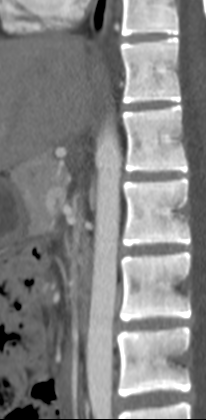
Sagittal CT angiography reformat of the abdominal aorta.
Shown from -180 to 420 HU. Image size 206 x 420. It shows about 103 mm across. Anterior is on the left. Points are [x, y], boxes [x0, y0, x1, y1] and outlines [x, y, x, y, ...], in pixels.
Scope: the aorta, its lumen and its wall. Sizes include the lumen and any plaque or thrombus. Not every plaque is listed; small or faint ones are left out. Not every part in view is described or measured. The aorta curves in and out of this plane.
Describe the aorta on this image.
Abdominal aorta [87, 132, 120, 411]: unremarkable, cut off-center by this plane.